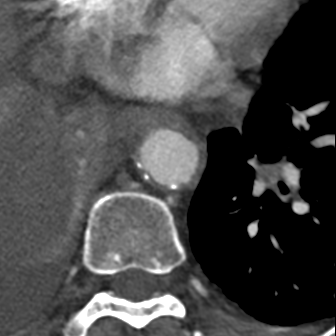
CT angiogram of the chest, axial slice.
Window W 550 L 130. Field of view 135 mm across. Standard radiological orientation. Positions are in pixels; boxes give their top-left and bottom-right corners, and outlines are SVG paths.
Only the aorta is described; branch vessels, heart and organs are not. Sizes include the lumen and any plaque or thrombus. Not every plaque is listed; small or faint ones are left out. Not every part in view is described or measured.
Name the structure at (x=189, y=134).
Non-calcified plaque or thrombus in the descending aorta.
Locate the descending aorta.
Outline M166 122H179L191 127L200 136L205 148V161L200 173L178 190L164 188L146 178L137 168L144 139L155 127Z.
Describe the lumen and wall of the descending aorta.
Lumen: outline M161 129L180 134L195 148L196 162L187 181L168 186L157 181L148 170L141 169V147Z, about 230 HU. Non-calcified plaque or thrombus: outline M166 122L185 124L200 136L205 148V161L200 173L192 181H189V176L196 166V148L176 131L155 129Z, on the left anterior side. Calcified plaque: (x=139, y=165), along the right wall; (x=146, y=177), on the right posterior side; (x=173, y=186), along the posterior wall.
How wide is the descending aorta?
About 27 mm across.
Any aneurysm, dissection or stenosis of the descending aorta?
Not aneurysmal, dissected or narrowed.